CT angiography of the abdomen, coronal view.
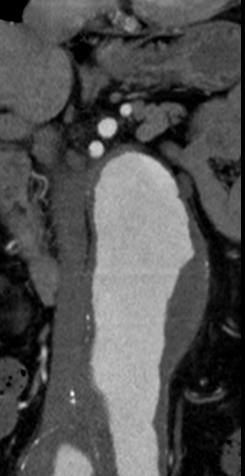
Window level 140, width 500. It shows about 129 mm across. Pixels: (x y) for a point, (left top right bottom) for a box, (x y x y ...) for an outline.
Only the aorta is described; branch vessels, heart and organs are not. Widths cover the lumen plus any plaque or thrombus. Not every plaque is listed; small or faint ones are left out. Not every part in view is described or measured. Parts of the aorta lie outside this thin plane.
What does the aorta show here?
Abdominal aorta: (42 153 208 428)
- finding: aneurysmal
- size: greatest width here about 61 mm
- patent lumen: outline (125 153 146 155 169 173 187 217 193 251 177 270 165 303 151 428 111 428 108 403 94 383 90 363 97 331 93 304 98 252 96 186 103 168), near 220 HU
- non-calcified wall material: outline (88 339 91 340 88 366 92 372 89 382 94 388 93 395 104 401 108 427 43 428 42 422 46 419 61 419 75 408 79 389 75 380 76 365); outline (160 397 163 397 167 404 167 418 171 420 170 428 153 427); outline (193 230 203 237 207 246 204 271 208 287 200 306 204 319 199 335 193 339 194 344 180 360 180 368 171 372 170 380 162 388 159 376 166 310 171 304 171 294 181 267 194 255 189 237)